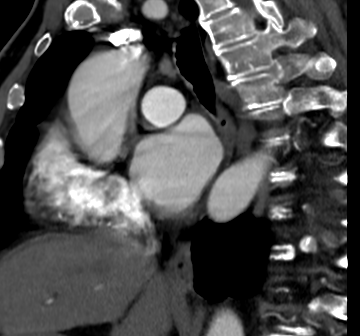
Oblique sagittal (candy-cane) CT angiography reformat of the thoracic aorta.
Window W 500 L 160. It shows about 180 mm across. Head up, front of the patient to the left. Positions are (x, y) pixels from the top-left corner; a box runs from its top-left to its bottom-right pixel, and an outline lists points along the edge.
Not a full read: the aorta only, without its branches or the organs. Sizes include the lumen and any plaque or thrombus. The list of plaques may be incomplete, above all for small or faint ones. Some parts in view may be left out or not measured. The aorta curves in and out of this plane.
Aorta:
Ascending aorta outline (129, 45) (142, 47) (147, 63) (137, 94) (129, 102) (126, 129) (74, 129) (70, 120) (68, 89) (75, 71) (82, 62) (94, 54) (117, 50): not aneurysmal, dissected or narrowed, up to about 31 mm wide on this picture.
Descending thoracic aorta outline (264, 149) (266, 152) (267, 149) (272, 158) (267, 164) (267, 170) (258, 189) (248, 204) (227, 221) (219, 222) (210, 216) (208, 196) (217, 178) (231, 166): no aneurysm, dissection or stenosis, up to about 20 mm wide on this picture.
Aorta outline (226, 310) (237, 317) (242, 326) (243, 335) (207, 335) (213, 319) (221, 311): single lumen, without aneurysm or stenosis, cut off-center by this plane.
IMPRESSION
No aneurysm, dissection or stenosis here.